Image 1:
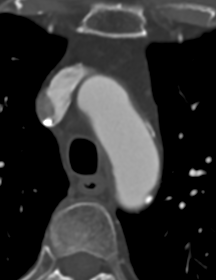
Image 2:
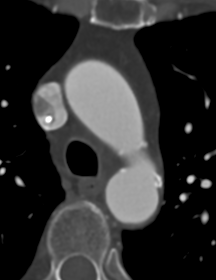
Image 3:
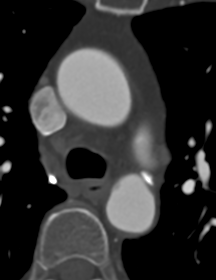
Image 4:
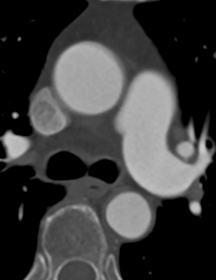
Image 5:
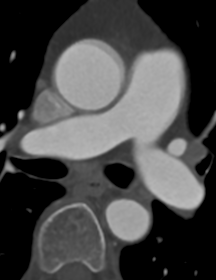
CT angiogram of the aorta, axial stack going downward.
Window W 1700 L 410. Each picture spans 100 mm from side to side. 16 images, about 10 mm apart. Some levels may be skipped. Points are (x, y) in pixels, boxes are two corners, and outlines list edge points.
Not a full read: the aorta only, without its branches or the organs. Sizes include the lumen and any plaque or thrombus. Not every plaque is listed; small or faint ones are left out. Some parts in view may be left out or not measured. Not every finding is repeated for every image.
Image 5. Ascending aorta (52, 39)-(125, 111): single lumen, without aneurysm or stenosis, about 34 mm across. Descending aorta (106, 198)-(150, 240): no aneurysm, dissection or stenosis, 22 x 19 mm.
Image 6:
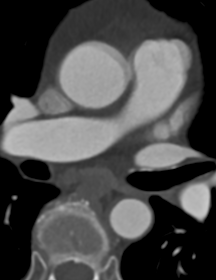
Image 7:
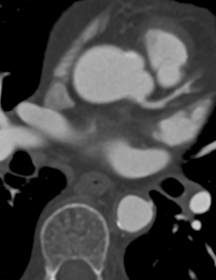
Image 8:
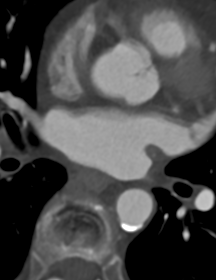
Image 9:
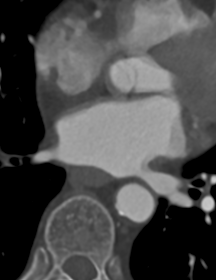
Image 8. Descending aorta (116, 188)-(153, 232): single lumen, without aneurysm or stenosis, 21 x 17 mm. Wall calcification: (126, 227), on the posterior side.
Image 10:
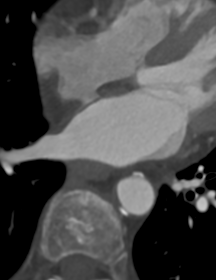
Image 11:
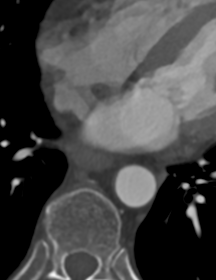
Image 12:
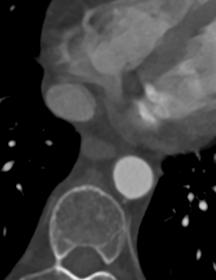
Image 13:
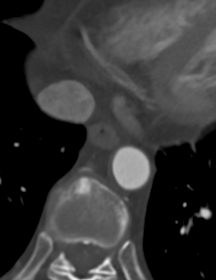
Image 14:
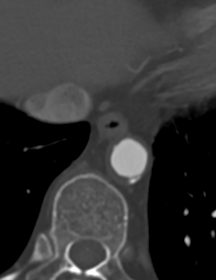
Image 14. Descending aorta (106, 137)-(147, 180): no aneurysm, dissection or stenosis, 20 x 19 mm.
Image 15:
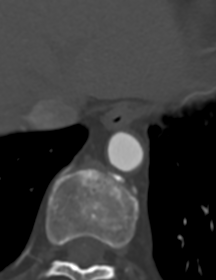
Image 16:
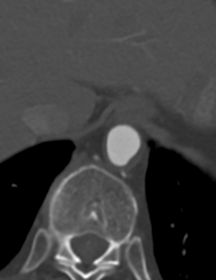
Image 15. Aorta (107, 131)-(143, 171): no aneurysm, dissection or stenosis, measuring 19 by 17 mm.
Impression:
No aneurysm, dissection or stenosis on these images. Atherosclerosis, with calcified plaque.